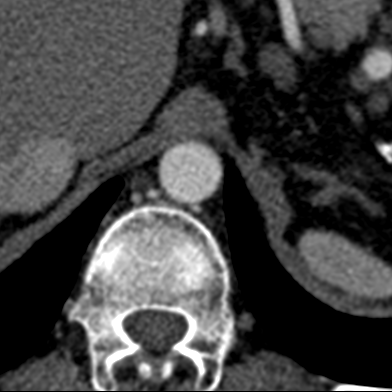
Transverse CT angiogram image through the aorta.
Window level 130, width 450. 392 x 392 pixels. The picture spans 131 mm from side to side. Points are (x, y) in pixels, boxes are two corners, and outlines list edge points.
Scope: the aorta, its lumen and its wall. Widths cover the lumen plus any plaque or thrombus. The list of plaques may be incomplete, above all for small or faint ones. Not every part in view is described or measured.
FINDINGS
Aorta (161, 145)-(219, 202): normal, diameter about 20 mm.
Summary:
Normal aorta here.